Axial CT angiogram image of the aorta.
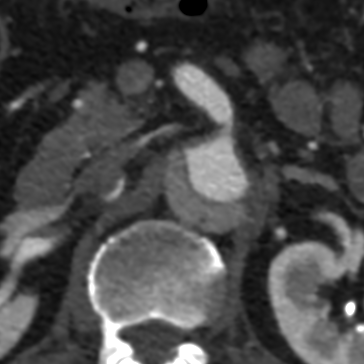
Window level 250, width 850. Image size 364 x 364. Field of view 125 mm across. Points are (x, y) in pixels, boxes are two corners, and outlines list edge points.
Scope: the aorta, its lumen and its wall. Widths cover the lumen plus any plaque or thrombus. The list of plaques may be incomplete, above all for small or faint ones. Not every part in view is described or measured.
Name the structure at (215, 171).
True lumen of the aorta.
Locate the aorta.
Outline (202, 136) (228, 136) (239, 142) (253, 156) (259, 169) (259, 193) (253, 207) (235, 225) (222, 231) (208, 231) (188, 221) (174, 207) (169, 196) (172, 160) (188, 142).
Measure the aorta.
About 32 mm across.
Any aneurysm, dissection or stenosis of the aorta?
Dissection.
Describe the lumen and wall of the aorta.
True lumen: outline (216, 136) (232, 139) (232, 149) (248, 180) (244, 195) (233, 203) (203, 198) (192, 188) (188, 168) (182, 163) (187, 148) (194, 148), on the anterior side, about 400 HU. False lumen: outline (174, 175) (181, 179) (185, 193) (206, 208) (214, 212) (245, 210) (246, 214) (222, 231) (188, 221) (170, 200) (169, 180), on the right posterior side, about 170 HU. Non-calcified plaque or thrombus: outline (234, 142) (239, 142) (253, 156) (259, 169) (259, 193) (244, 208) (237, 200) (245, 195) (250, 183) (233, 149), along the left wall.